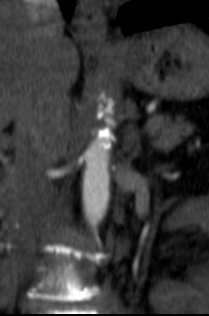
Coronal CT angiography reformat of the abdominal aorta.
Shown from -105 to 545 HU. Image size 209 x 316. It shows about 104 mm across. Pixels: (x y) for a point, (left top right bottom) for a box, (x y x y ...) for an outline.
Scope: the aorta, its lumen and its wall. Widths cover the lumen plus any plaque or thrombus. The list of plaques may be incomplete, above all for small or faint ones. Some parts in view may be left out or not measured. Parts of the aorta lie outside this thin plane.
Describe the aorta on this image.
Abdominal aorta (84 128 114 221): not aneurysmal, dissected or narrowed, cut off-center by this plane. Wall calcification: (105 133); (106 146).